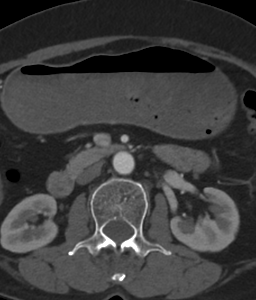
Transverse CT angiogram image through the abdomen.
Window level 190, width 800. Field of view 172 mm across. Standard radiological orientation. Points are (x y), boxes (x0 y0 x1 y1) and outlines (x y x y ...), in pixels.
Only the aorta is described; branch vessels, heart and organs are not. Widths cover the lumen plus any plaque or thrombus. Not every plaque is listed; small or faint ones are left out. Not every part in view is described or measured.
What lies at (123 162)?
Contrast-filled lumen of the abdominal aorta.
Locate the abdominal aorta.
Outline (118 152 127 152 133 159 133 167 128 173 120 173 114 168 113 159).
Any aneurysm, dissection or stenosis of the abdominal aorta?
Not aneurysmal, dissected or narrowed.
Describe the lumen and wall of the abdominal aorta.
Contrast-filled lumen: near 310 HU.
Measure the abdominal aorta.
About 15 mm across.